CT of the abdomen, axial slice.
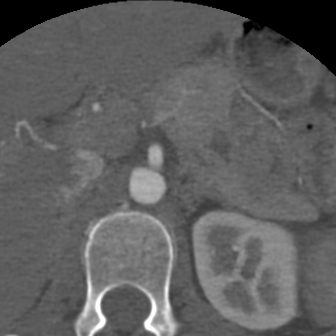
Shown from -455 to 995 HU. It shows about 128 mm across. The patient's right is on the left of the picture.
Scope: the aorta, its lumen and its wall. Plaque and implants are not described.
In view: abdominal aorta.
Arterial phase. Attenuation in the aorta is near 500 HU.